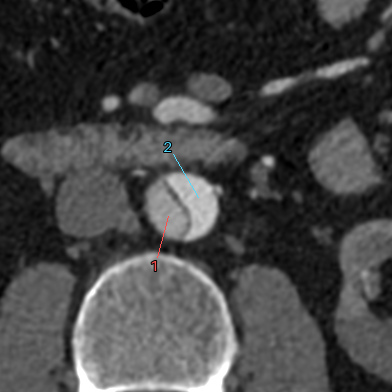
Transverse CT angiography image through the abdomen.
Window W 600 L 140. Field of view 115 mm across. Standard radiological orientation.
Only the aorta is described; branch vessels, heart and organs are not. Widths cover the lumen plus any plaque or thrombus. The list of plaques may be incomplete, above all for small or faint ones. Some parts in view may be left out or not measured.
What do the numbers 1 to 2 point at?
1. True lumen of the abdominal aorta.
2. False lumen of the abdominal aorta.
Dissection of the abdominal aorta.